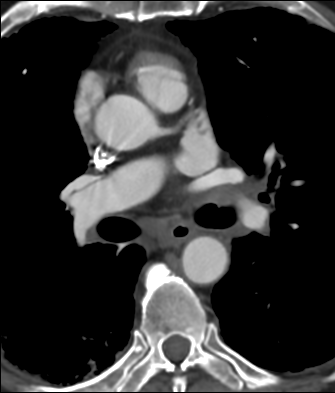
Transverse CT angiography image through the chest.
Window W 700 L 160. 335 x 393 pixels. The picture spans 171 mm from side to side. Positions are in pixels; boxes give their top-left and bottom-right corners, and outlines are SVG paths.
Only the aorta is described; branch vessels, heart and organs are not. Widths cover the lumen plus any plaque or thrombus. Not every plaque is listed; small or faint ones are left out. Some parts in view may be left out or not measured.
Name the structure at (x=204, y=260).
Patent lumen of the descending thoracic aorta.
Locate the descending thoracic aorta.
x1=183 y1=237 x2=224 y2=282.
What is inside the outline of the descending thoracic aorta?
Patent lumen: about 300 HU.
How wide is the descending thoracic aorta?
24 x 22 mm.
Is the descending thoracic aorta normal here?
Single lumen, without aneurysm or stenosis.